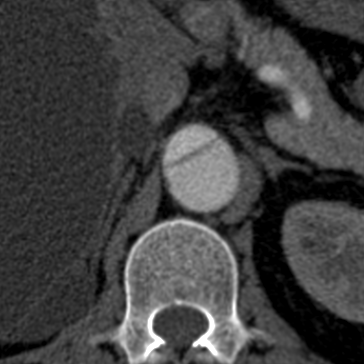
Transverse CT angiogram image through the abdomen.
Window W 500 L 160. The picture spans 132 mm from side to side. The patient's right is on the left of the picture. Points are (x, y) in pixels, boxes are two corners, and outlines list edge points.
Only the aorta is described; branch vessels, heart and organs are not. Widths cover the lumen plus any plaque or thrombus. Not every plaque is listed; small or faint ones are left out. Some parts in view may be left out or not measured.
Aorta:
Abdominal aorta (165, 128)-(236, 210): dissection, measuring 31 by 25 mm. True lumen: outline (185, 128) (199, 128) (209, 133) (210, 141) (167, 163) (165, 154) (170, 140), on the right anterior side, near 230 HU. False lumen: outline (221, 143) (227, 147) (236, 167) (236, 185) (229, 192) (228, 199) (219, 206) (207, 210) (190, 208) (172, 192) (173, 185) (166, 170) (182, 165) (205, 150) (217, 148), on the left posterior side, near 210 HU.
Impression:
Dissection of the abdominal aorta.